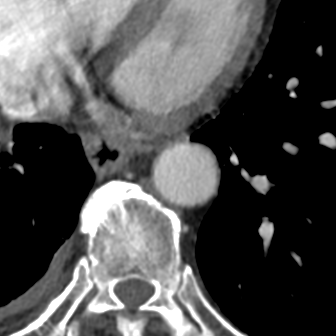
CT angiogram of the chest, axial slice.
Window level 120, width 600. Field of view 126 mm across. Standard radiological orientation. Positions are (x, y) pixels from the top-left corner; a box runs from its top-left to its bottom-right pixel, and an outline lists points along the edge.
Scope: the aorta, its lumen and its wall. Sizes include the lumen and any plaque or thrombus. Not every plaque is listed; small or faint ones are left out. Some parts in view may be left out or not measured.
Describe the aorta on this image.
Descending aorta: outline (176, 142) (196, 144) (214, 160) (214, 191) (192, 206) (167, 200) (154, 185) (156, 159) (169, 144)
- finding: no aneurysm, dissection or stenosis
- size: measuring 25 by 24 mm
- lumen: near 240 HU